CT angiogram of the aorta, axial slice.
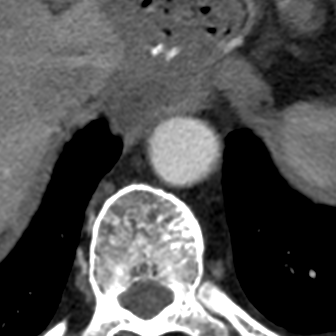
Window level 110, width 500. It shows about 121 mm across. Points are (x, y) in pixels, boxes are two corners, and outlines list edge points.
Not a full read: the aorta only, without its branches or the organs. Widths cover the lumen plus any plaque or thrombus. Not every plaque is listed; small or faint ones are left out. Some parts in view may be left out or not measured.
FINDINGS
Aorta (149, 118)-(217, 184): single lumen, without aneurysm or stenosis, diameter about 24 mm.
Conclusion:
No aneurysm, dissection or stenosis here.